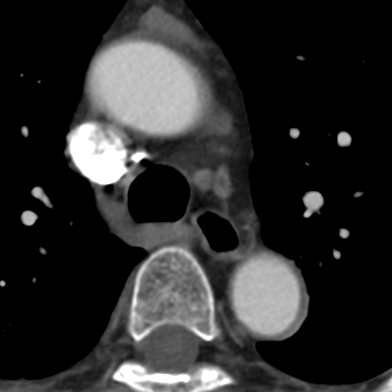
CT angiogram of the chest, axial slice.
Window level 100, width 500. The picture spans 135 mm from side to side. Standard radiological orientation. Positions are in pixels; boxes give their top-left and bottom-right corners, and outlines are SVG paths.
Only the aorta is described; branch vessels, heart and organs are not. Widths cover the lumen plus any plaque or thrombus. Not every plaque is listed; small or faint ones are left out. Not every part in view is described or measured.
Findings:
Ascending aorta x1=94 y1=42 x2=196 y2=132: no aneurysm, dissection or stenosis, short axis about 28 mm (oblique cut). Contrast-filled lumen: near 230 HU.
Descending aorta x1=234 y1=256 x2=306 y2=340: not aneurysmal, dissected or narrowed, measuring 30 by 25 mm. Contrast-filled lumen: outline M254 259H272L274 265L281 264L295 280L297 308L283 330L261 332L239 318L235 282L239 272Z. Non-calcified wall material: outline M284 261H288L301 276L306 291V311L301 324L291 334L277 340H265L263 333L283 331L296 316L298 308V285L283 265Z, on the left posterior side.
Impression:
No aneurysm, dissection or stenosis here. Atherosclerosis, with non-calcified plaque or thrombus.